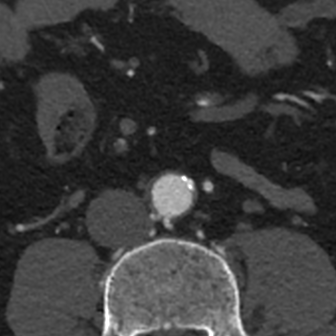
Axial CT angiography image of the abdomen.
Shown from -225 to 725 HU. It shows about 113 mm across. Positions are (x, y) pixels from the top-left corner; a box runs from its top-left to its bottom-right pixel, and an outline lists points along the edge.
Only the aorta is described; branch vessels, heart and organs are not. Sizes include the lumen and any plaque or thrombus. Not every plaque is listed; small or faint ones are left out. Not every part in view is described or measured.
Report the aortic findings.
Abdominal aorta: (151, 174)-(192, 217)
- finding: single lumen, without aneurysm or stenosis
- size: measuring 16 by 14 mm
- calcified plaque: (184, 178), on the left anterior side